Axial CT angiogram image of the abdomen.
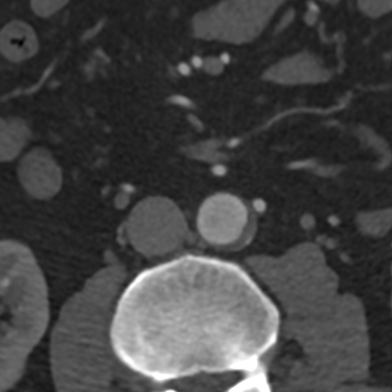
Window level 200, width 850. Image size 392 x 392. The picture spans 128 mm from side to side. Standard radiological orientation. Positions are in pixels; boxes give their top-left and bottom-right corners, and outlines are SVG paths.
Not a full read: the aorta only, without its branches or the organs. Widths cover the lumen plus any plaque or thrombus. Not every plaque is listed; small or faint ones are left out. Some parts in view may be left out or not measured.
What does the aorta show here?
Abdominal aorta outline M216 194L236 196L249 211V236L238 247H222L209 242L199 232V209Z: no aneurysm, dissection or stenosis, 18 x 17 mm. Lumen: about 220 HU. Non-calcified wall material: (x=245, y=234), along the left posterior wall.